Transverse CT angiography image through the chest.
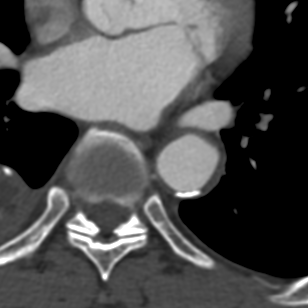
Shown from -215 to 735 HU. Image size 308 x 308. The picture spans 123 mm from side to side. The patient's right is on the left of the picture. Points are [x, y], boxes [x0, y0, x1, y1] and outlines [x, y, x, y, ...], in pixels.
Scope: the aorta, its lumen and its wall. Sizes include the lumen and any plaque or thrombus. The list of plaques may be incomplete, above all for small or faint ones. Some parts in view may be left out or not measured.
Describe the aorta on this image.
[{"segment": "descending aorta", "location": "outline [184, 135, 197, 135, 217, 152, 216, 164, 209, 178, 199, 188, 190, 190, 173, 188, 158, 173, 158, 157, 163, 149]", "finding": "no aneurysm, dissection or stenosis", "size": "24 x 21 mm", "patent lumen": "about 410 HU"}]